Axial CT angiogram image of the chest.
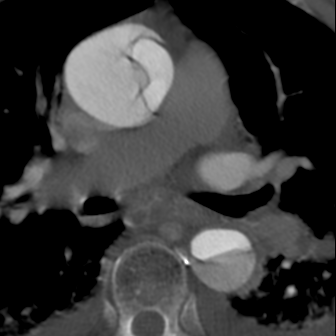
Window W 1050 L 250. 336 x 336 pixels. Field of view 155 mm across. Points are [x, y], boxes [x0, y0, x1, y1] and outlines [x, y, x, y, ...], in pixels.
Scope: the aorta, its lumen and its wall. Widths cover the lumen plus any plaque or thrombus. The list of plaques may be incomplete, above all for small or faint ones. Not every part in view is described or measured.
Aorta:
Ascending aorta outline [122, 25, 141, 25, 155, 33, 172, 61, 173, 70, 172, 83, 160, 104, 141, 123, 132, 126, 114, 126, 89, 114, 75, 102, 65, 82, 65, 66, 71, 52, 88, 38, 106, 29]: dissection, 50 x 46 mm. True lumen: outline [135, 25, 156, 34, 148, 37, 168, 53, 173, 71, 160, 104, 138, 124, 135, 121, 144, 111, 141, 99, 126, 111, 135, 93, 142, 94, 141, 86, 129, 82, 129, 73, 147, 70, 139, 69, 134, 48, 128, 48, 129, 41, 138, 40], on the left side, near 500 HU. False lumen: outline [122, 26, 137, 31, 127, 48, 118, 47, 113, 55, 118, 63, 122, 58, 128, 62, 127, 89, 136, 85, 125, 111, 138, 105, 143, 111, 131, 123, 115, 124, 74, 98, 67, 68, 81, 44], along the right wall, about 430 HU.
Descending thoracic aorta outline [213, 228, 240, 231, 248, 239, 248, 254, 253, 260, 253, 267, 237, 289, 211, 289, 195, 274, 193, 268, 183, 261, 183, 255, 189, 249, 192, 240, 199, 233]: dissection, measuring 31 by 29 mm. True lumen: [216, 245], along the anterior wall, near 550 HU. False lumen: outline [243, 259, 253, 260, 251, 272, 234, 290, 211, 289, 195, 274, 195, 268, 199, 265], on the posterior side, near 240 HU.
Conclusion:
Dissection of the ascending aorta and descending thoracic aorta. The ascending aorta is involved: Stanford type A.